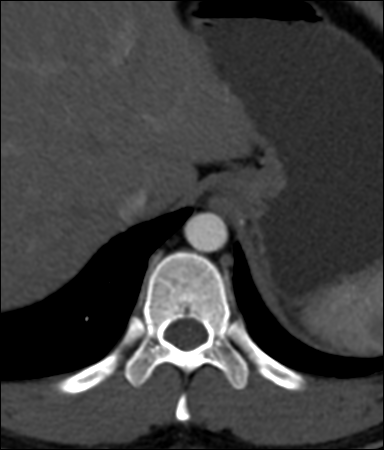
Transverse CT angiography image through the aorta.
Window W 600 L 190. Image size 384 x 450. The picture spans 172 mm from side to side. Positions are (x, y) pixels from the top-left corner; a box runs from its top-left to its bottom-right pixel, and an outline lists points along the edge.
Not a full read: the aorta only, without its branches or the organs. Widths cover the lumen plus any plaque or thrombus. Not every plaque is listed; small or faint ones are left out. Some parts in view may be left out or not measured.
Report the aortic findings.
[{"segment": "aorta", "location": "(186, 215)-(225, 251)", "finding": "normal", "size": "about 17 mm across"}]